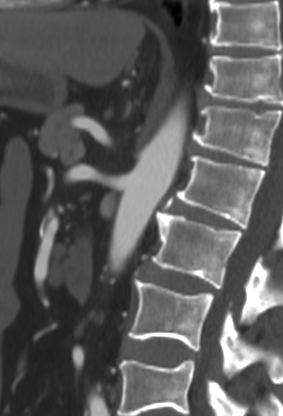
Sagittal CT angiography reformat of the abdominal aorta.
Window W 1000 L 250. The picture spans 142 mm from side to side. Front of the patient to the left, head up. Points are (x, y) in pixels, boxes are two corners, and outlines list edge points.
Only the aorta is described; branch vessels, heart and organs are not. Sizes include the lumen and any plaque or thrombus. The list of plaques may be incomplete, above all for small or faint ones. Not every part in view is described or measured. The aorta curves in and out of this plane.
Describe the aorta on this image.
Abdominal aorta: outline (175, 109) (182, 109) (185, 115) (185, 131) (181, 156) (173, 179) (153, 208) (134, 247) (115, 270) (107, 270) (105, 266) (113, 264) (104, 262) (104, 259) (112, 257) (113, 229) (123, 194) (125, 177) (134, 169) (140, 152) (153, 139)
- finding: single lumen, without aneurysm or stenosis
- size: up to about 20 mm wide on this picture